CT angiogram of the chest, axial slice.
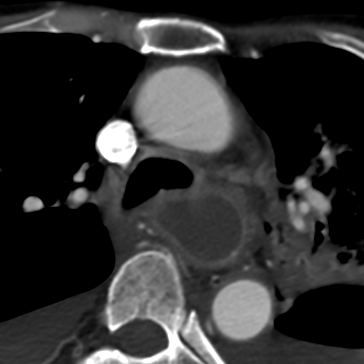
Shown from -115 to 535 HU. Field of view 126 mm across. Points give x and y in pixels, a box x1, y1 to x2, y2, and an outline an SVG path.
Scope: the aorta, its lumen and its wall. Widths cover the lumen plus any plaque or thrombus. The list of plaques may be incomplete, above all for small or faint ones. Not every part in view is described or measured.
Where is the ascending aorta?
Outline M175 66L195 68L219 88L231 117L229 138L219 148L199 150L176 146L165 139H157L143 123L137 111L143 86L153 74Z.
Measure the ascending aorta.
Short axis about 27 mm (oblique cut).
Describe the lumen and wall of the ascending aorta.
Contrast-filled lumen: about 290 HU.
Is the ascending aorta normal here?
No aneurysm, dissection or stenosis.
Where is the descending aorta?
Outline M238 280L257 282L269 296V318L263 328L250 337L226 335L214 323L212 315L218 293Z.
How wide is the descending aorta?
Measuring 21 by 20 mm.
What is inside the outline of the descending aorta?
Contrast-filled lumen: about 310 HU.
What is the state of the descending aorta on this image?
No aneurysm, dissection or stenosis.